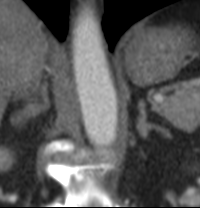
Coronal CT angiography reformat of the abdominal aorta.
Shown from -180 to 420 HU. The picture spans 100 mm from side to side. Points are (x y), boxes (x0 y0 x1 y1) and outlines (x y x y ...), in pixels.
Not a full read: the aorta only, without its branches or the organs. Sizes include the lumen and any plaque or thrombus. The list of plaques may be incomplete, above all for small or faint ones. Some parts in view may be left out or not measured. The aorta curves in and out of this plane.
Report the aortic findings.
Aorta from the descending thoracic part to the abdominal part: outline (82 1 92 1 92 4 96 6 96 14 103 26 104 45 100 47 115 93 115 135 107 145 98 145 88 135 77 92 73 64 75 47 71 40 71 26 72 19 76 17 77 7)
- finding: no aneurysm, dissection or stenosis
- size: cut off-center by this plane
- non-calcified plaque or thrombus: outline (82 1 91 1 96 7 96 14 103 26 102 37 99 35 95 19 89 13 80 15 76 27 74 30 71 29 77 7), near 70 HU